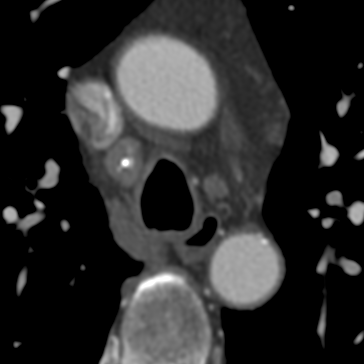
CT angiography of the chest, axial slice.
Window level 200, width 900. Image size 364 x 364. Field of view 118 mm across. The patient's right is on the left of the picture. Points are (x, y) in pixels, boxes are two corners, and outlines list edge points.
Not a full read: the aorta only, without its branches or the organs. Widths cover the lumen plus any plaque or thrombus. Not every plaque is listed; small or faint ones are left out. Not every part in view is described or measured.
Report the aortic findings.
[{"segment": "ascending aorta", "location": "(118, 38)-(215, 128)", "finding": "no aneurysm, dissection or stenosis", "size": "about 27 mm wide, cut at a slant"},
{"segment": "descending aorta", "location": "(212, 235)-(277, 302)", "finding": "not aneurysmal, dissected or narrowed", "size": "measuring 23 by 21 mm", "calcified plaque": "(263, 241), on the left anterior side"}]